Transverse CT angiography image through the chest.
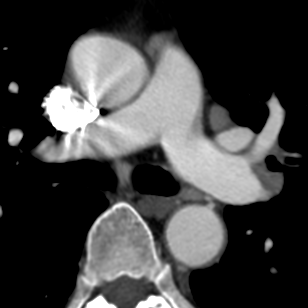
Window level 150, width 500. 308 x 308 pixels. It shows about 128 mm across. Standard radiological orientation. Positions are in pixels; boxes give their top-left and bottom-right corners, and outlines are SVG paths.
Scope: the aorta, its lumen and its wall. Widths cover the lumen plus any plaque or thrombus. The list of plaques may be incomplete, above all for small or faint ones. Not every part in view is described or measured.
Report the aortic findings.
Ascending aorta outline M101 33L129 35L137 43L145 67L140 86L119 103L99 104L87 100L74 85V71L69 64L70 53L83 38Z: not aneurysmal, dissected or narrowed, 32 x 30 mm. Patent lumen: about 270 HU.
Descending aorta outline M187 207H209L220 226L219 247L201 263L179 259L168 244L167 231L171 220L178 211Z: no aneurysm, dissection or stenosis, diameter about 24 mm. Patent lumen: near 240 HU.